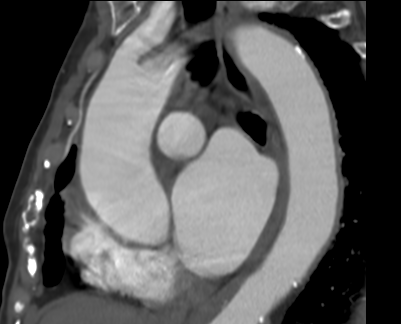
CT angiogram, oblique sagittal view along the aortic arch.
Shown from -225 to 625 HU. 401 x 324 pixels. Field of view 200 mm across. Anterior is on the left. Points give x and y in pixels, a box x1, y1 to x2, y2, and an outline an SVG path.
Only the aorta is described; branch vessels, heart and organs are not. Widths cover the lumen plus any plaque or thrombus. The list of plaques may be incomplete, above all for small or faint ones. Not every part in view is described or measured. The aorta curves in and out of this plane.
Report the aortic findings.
Ascending aorta x1=81 y1=56 x2=180 y2=206: no dissection or stenosis seen; the true width is hard to judge on this cut, greatest width here about 34 mm.
Aorta from the descending thoracic part to the diaphragm outline M249 27L297 45L334 112L336 226L305 281L277 297L265 321L211 323L263 263L277 220L287 219L291 194L283 126L237 48L236 33Z: single lumen, without aneurysm or stenosis, up to about 26 mm wide on this picture. Non-calcified wall material: (x=280, y=225); (x=315, y=261); (x=333, y=123). Calcified plaque: (x=261, y=320); (x=298, y=50).